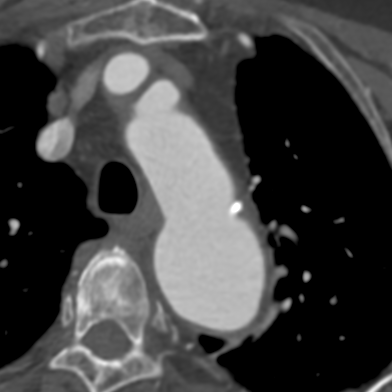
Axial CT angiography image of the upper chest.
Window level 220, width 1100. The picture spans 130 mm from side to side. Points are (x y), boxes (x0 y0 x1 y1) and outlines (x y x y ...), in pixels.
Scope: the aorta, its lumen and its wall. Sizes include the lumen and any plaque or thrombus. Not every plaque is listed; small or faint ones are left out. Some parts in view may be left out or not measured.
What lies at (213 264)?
Contrast-filled lumen of the aortic arch.
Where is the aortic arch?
Outline (159 79 176 86 178 109 208 136 234 193 244 201 242 217 262 251 265 284 258 309 240 329 217 331 168 314 170 284 158 241 164 217 126 145 126 124 140 88).
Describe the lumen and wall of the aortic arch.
Contrast-filled lumen: near 470 HU. Calcified plaque: (236 207).
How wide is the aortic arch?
Cut lengthwise, about 32 mm wide.
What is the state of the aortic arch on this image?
No aneurysm, dissection or stenosis.